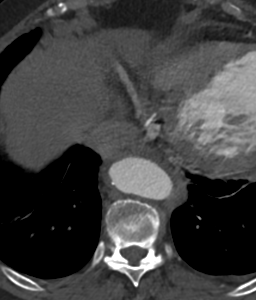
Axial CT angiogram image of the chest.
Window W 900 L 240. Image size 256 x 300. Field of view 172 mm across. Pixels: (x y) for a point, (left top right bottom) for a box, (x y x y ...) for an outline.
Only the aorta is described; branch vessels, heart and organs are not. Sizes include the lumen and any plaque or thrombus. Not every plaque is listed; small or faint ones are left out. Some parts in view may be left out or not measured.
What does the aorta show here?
[{"segment": "descending thoracic aorta", "location": "outline (144 148 151 149 160 154 175 167 184 179 185 191 177 205 166 204 149 197 124 192 117 188 112 188 106 183 103 177 103 165 108 160 121 152 130 149)", "finding": "mild dilatation", "size": "seen along its length, about 31 mm in width", "patent lumen": "outline (130 157 149 160 156 164 167 175 172 185 166 197 155 199 131 192 124 192 112 182 109 174 112 165), about 360 HU", "non-calcified plaque or thrombus": "(177 190)"}]